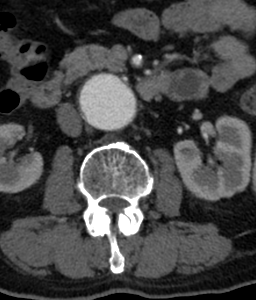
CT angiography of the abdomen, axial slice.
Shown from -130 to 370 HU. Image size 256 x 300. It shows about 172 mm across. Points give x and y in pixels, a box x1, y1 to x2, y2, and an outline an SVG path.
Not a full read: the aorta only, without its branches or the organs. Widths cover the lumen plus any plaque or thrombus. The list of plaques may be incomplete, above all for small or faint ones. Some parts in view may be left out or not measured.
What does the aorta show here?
Abdominal aorta outline M100 74H110L117 77L133 95L135 101L134 113L126 124L118 128L105 129L92 125L87 121L85 113L81 108L80 96L84 85L93 76Z: aneurysmal, 39 x 35 mm. Contrast-filled lumen: about 220 HU.